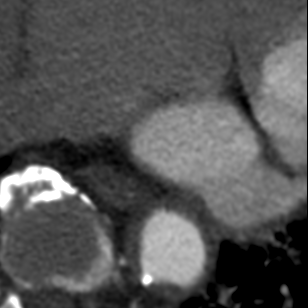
Transverse CT angiography image through the chest.
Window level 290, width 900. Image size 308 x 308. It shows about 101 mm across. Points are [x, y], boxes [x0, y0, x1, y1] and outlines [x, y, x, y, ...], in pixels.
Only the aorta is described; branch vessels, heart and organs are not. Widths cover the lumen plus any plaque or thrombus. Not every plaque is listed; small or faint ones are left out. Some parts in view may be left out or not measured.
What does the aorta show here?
Descending aorta: [124, 208, 215, 300]
- finding: not aneurysmal, dissected or narrowed
- size: diameter about 30 mm
- contrast-filled lumen: [172, 248], about 480 HU
- non-calcified wall material: outline [138, 219, 143, 220, 139, 232, 140, 271, 139, 281, 133, 284, 124, 267, 124, 241], along the right wall; outline [188, 213, 196, 215, 213, 236, 215, 266, 211, 277, 187, 298, 151, 298, 146, 290, 156, 284, 163, 282, 186, 288, 204, 272, 206, 244, 200, 230, 187, 217], along the left posterior wall
- calcified plaque: [147, 279], on the right posterior side